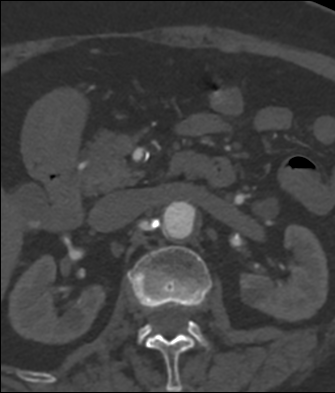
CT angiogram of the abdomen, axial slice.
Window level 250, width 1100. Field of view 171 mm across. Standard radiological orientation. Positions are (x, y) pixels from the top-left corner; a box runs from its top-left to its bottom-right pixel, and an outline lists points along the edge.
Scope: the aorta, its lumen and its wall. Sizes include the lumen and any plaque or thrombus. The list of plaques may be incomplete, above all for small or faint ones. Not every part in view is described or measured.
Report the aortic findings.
[{"segment": "abdominal aorta", "location": "(155, 200)-(198, 240)", "finding": "no aneurysm, dissection or stenosis", "size": "diameter about 21 mm", "contrast-filled lumen": "(178, 219)", "non-calcified wall material": "(196, 226), on the left side", "calcified plaque": "(155, 224), on the right side"}]